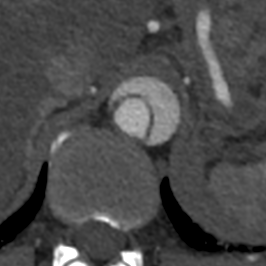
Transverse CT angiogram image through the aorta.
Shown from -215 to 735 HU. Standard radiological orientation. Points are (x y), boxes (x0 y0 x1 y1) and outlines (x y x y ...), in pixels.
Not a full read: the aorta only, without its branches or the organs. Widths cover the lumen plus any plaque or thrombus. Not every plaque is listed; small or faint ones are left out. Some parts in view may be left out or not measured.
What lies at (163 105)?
False lumen of the aorta.
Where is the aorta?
(113 77 179 143).
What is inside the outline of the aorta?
True lumen: outline (127 98 146 100 149 123 142 130 143 138 130 136 115 121 115 112), along the right posterior wall. False lumen: outline (134 77 162 81 179 105 179 121 174 131 159 143 150 140 154 114 147 100 139 92 127 92 117 98 113 96 123 81), on the left anterior side, near 330 HU.
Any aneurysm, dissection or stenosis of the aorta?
Dissection, with two lumens.